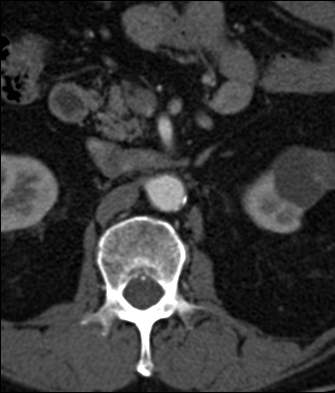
Transverse CT angiography image through the aorta.
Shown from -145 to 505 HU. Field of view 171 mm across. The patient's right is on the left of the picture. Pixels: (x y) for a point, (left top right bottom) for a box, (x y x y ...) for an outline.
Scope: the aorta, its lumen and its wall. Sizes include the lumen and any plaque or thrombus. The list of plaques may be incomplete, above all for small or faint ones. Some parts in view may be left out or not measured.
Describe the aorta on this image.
[{"segment": "aorta", "location": "outline (158 176 172 176 181 182 186 200 176 210 161 210 149 198 147 182)", "finding": "single lumen, without aneurysm or stenosis", "size": "measuring 21 by 18 mm", "wall calcification": "(184 199), on the left side"}]